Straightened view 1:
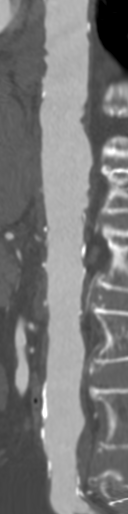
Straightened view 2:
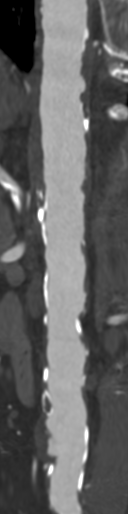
CT angiogram: the aorta straightened along its center line, two perpendicular views.
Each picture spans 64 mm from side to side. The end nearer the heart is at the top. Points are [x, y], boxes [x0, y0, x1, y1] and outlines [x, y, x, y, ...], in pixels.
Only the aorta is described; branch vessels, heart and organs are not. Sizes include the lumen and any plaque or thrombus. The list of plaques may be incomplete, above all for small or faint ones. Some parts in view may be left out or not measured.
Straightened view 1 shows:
Aorta from the descending thoracic part to the abdominal part [32, 0, 95, 365]: not aneurysmal, dissected or narrowed, up to about 27 mm wide on this picture. Non-calcified wall material: [41, 64]; [45, 351]; [85, 119]. Wall calcification: [88, 26].
Abdominal aorta outline [79, 356, 84, 358, 78, 389, 87, 406, 84, 418, 91, 436, 79, 489, 84, 493, 81, 501, 56, 513, 50, 503, 49, 484, 41, 479, 43, 457, 35, 448, 35, 386, 46, 380, 47, 371, 40, 366, 46, 366, 48, 361]: aneurysm, up to about 27 mm wide on this picture. Patent lumen: outline [79, 356, 84, 357, 78, 388, 84, 424, 75, 444, 75, 459, 71, 462, 76, 470, 71, 469, 66, 479, 68, 494, 75, 501, 58, 513, 51, 503, 48, 470, 52, 465, 43, 444, 43, 423, 48, 415, 44, 383, 48, 361]. Non-calcified wall material: outline [85, 425, 88, 426, 90, 442, 88, 455, 84, 460, 86, 469, 80, 477, 76, 468, 79, 463, 75, 450]; [84, 407].
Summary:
Aneurysm of the abdominal aorta. Calcified and non-calcified wall material.